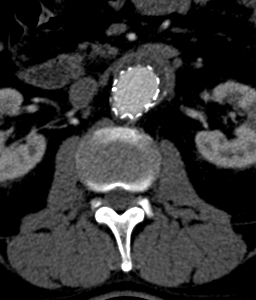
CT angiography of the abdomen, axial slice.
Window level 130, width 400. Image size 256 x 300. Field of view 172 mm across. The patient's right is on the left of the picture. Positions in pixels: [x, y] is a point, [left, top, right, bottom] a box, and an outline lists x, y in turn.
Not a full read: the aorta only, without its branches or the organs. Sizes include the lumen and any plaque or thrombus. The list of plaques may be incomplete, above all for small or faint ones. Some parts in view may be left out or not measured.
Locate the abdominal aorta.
Outline [141, 56, 153, 56, 158, 60, 164, 74, 164, 89, 157, 102, 148, 101, 141, 109, 130, 113, 124, 113, 114, 105, 114, 92, 118, 82, 117, 71, 127, 60].
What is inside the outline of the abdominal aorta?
Contrast-filled lumen: outline [135, 67, 146, 67, 151, 70, 154, 74, 153, 78, 156, 85, 154, 88, 155, 92, 152, 98, 144, 102, 141, 109, 128, 113, 121, 112, 114, 105, 114, 92, 117, 89, 117, 83, 120, 77, 127, 70], on the right posterior side, about 200 HU. Non-calcified plaque or thrombus: outline [141, 56, 155, 57, 163, 71, 164, 89, 157, 102, 154, 99, 159, 93, 158, 84, 160, 81, 152, 68, 149, 69, 147, 65, 129, 66, 126, 70, 120, 67, 127, 60], along the left anterior wall.
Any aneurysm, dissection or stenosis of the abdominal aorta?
Aneurysm.
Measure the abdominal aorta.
Short axis about 32 mm (oblique cut).